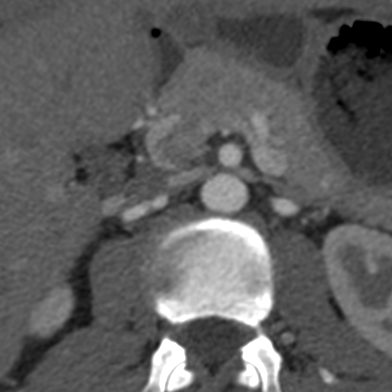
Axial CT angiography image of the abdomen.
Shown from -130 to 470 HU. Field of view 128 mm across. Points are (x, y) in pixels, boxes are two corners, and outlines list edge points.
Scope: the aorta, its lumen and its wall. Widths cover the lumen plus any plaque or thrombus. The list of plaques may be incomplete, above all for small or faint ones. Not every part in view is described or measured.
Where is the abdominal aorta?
(203, 175)-(245, 211).
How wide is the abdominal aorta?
14 x 12 mm.
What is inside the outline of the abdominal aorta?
Contrast-filled lumen: about 250 HU.
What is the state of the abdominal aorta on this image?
Unremarkable.